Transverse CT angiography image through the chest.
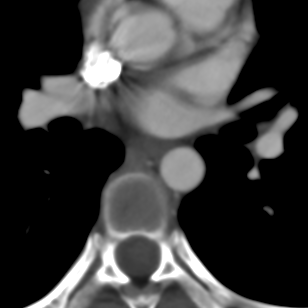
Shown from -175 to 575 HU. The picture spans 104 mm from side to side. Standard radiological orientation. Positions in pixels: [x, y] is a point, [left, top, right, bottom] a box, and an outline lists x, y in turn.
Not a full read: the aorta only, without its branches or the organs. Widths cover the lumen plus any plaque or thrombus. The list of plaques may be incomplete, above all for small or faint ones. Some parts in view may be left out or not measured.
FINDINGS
Descending aorta [163, 149, 200, 188]: single lumen, without aneurysm or stenosis, 14 x 13 mm.
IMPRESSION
No aneurysm, dissection or stenosis here.